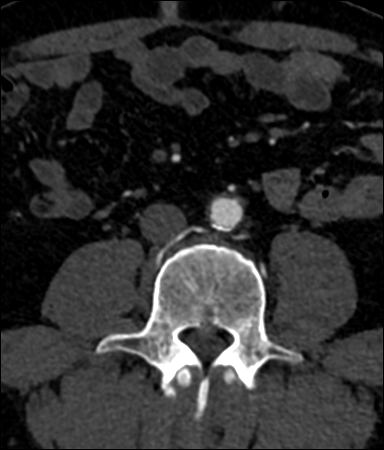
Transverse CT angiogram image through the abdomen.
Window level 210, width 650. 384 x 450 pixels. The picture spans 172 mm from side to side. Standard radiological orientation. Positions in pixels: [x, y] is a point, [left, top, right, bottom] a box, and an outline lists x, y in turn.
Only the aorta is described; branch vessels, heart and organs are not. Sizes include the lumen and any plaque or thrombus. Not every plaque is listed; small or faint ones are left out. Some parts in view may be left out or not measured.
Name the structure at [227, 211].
Contrast-filled lumen of the abdominal aorta.
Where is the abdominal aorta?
Outline [217, 200, 235, 200, 240, 207, 240, 218, 231, 230, 219, 230, 210, 222, 210, 210].
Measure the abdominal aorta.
Measuring 15 by 14 mm.
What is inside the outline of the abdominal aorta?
Contrast-filled lumen: [227, 211].
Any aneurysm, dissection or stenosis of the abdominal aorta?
Not aneurysmal, dissected or narrowed.